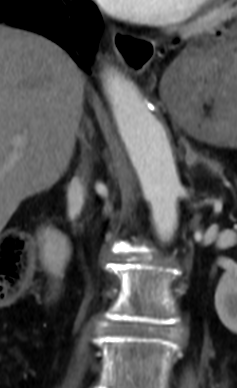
Coronal CT angiography reformat of the abdominal aorta.
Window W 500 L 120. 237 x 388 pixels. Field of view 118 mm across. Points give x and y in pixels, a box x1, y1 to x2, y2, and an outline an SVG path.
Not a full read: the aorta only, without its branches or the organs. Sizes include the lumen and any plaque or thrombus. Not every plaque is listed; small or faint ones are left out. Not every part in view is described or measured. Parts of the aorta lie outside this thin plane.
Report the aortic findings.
Aorta from the diaphragm to the abdominal part: outline M108 71H116L135 86L139 94L145 95L153 105V115L166 134L179 182V196L175 201L176 223L168 240H162L158 233L152 215V204L144 196L139 175L119 132L113 105L106 91Z
- finding: not aneurysmal, dissected or narrowed
- size: greatest width here about 21 mm
- calcified plaque: (x=151, y=107)